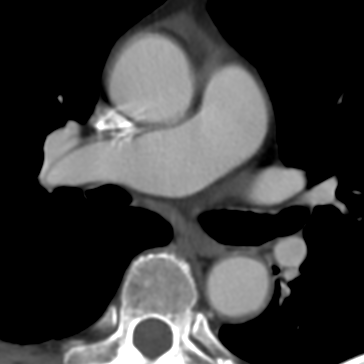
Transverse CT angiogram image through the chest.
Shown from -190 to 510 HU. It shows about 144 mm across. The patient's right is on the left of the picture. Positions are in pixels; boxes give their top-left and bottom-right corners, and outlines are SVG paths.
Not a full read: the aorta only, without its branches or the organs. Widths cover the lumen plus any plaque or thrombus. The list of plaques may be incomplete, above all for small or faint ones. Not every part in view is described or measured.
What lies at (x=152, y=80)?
Lumen of the ascending aorta.
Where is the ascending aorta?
Outline M146 36L163 37L172 43L182 53L187 65L191 97L184 112L174 121L135 120L112 94V75L117 61L131 44Z.
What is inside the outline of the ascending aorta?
Lumen: near 260 HU.
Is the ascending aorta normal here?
No aneurysm, dissection or stenosis.
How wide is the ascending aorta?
About 33 mm across.
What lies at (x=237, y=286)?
Lumen of the descending thoracic aorta.
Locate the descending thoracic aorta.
Outline M231 258H246L260 263L269 281L267 301L258 313L248 318H231L221 313L210 299V274L223 261Z.
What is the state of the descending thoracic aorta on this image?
Not aneurysmal, dissected or narrowed.
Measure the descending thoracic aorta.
Measuring 25 by 24 mm.
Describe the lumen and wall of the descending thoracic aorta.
Lumen: near 260 HU. Non-calcified wall material: (x=249, y=314), on the left posterior side.